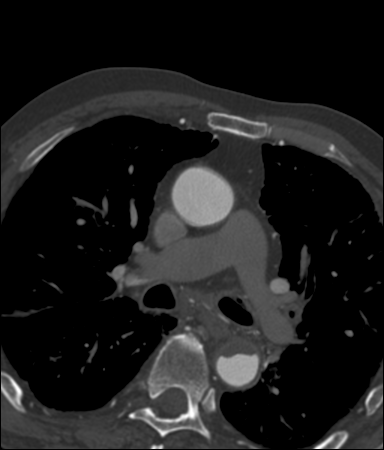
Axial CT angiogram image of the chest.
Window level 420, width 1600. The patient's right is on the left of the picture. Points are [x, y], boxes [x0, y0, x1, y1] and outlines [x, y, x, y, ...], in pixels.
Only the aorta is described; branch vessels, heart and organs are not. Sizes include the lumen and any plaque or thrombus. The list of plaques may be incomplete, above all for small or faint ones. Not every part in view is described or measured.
FINDINGS
Proximal ascending aorta outline [189, 168, 203, 168, 228, 184, 233, 200, 228, 212, 218, 221, 202, 225, 191, 224, 180, 215, 174, 206, 174, 185]: not aneurysmal, dissected or narrowed. Lumen: about 600 HU.
Descending aorta outline [237, 338, 252, 342, 257, 347, 261, 358, 257, 374, 239, 386, 224, 380, 216, 366, 221, 346]: non-enhancing thickening of the wall. Lumen: outline [237, 354, 257, 356, 257, 369, 254, 377, 239, 386, 224, 380, 216, 366, 220, 357, 228, 359], along the posterior wall, taking 60% of the vessel's area. Wall thickening: [237, 347], on the anterior side, about 50 HU.
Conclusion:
Non-enhancing wall thickening of the descending aorta.